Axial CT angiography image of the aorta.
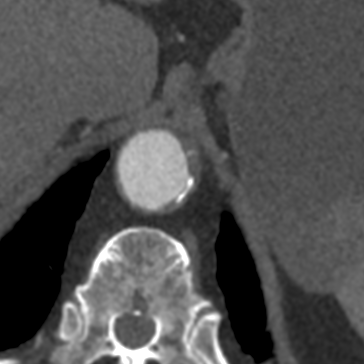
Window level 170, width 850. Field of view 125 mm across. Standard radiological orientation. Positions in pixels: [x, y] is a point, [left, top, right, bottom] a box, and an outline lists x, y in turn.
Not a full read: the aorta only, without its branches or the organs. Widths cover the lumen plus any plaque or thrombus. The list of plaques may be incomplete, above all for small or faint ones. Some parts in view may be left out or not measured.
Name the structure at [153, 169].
Patent lumen of the aorta.
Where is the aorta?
[118, 132, 197, 207].
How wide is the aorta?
Diameter about 27 mm.
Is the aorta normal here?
No aneurysm, dissection or stenosis.
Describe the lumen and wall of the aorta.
Patent lumen: about 350 HU. Non-calcified wall material: [172, 203], on the posterior side.